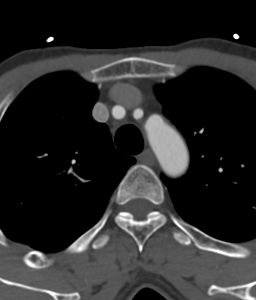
CT angiogram of the upper chest, axial slice.
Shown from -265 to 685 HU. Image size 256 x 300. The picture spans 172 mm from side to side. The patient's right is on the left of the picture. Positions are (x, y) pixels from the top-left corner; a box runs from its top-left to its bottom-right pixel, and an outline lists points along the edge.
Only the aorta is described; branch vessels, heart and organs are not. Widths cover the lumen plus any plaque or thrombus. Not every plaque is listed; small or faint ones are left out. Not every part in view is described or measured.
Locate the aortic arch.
(145, 115)-(187, 175).
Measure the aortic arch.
Cut lengthwise, about 20 mm wide.
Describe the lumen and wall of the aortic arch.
Lumen: about 390 HU.
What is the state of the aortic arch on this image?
Not aneurysmal, dissected or narrowed.